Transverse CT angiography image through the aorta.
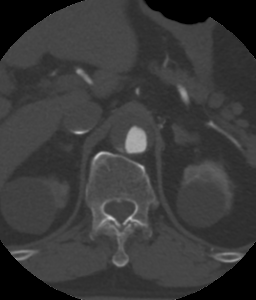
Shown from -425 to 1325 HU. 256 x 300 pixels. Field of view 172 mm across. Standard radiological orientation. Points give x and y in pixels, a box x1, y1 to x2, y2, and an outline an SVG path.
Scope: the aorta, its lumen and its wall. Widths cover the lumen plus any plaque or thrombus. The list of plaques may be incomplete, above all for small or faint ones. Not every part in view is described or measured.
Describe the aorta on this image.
Aorta outline M126 113L141 114L150 122L153 128L152 143L144 152L138 155L123 154L114 146L111 140L112 125L120 116Z: dissected, with a true and a false lumen, about 29 mm across. True lumen: outline M133 126L141 128L146 135V147L142 152L128 153L125 149L126 135Z, on the left posterior side, about 710 HU. False lumen: (x=121, y=128), about 50 HU.